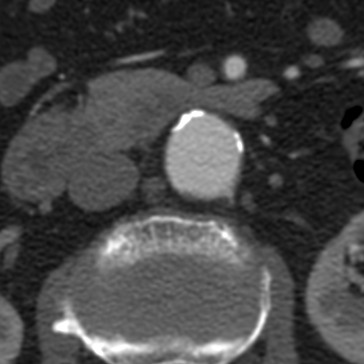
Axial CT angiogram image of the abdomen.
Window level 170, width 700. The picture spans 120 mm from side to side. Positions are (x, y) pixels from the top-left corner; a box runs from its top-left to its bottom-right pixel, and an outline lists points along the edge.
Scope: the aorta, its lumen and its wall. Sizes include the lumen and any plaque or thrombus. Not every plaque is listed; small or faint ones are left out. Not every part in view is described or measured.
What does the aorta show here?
Abdominal aorta: outline (193, 108) (206, 110) (243, 137) (245, 151) (239, 157) (226, 194) (200, 197) (189, 190) (181, 190) (172, 183) (166, 169) (166, 149) (172, 129)
- finding: wider than usual
- size: about 26 mm wide, cut at a slant
- wall calcification: (186, 118), along the anterior wall; (239, 145), along the left wall